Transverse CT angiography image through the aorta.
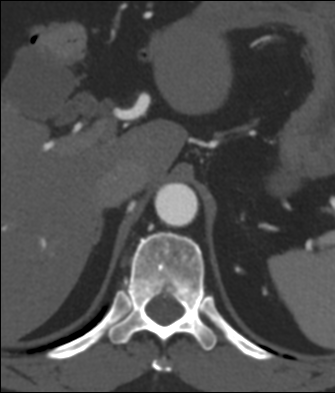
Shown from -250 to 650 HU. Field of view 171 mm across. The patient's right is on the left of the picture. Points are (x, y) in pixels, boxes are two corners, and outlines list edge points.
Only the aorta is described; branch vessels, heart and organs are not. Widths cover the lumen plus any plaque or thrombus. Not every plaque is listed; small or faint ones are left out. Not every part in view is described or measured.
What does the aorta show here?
Aorta (156, 183)-(197, 226): no aneurysm, dissection or stenosis, about 22 mm across.